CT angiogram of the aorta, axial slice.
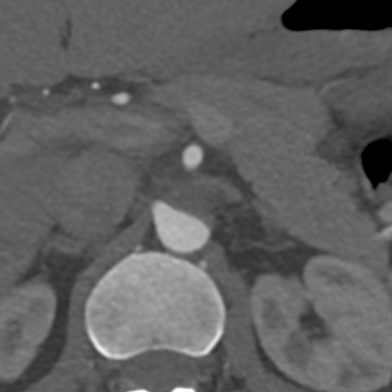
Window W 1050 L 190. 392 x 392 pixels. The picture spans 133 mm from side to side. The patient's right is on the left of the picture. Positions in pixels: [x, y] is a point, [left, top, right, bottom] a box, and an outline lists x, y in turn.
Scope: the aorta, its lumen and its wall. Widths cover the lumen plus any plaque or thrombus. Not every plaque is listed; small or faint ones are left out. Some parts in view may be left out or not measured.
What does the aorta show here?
Aorta: [152, 190, 210, 252]
- finding: dissection
- size: measuring 22 by 20 mm
- true lumen: outline [156, 202, 165, 202, 175, 210, 200, 219, 209, 228, 207, 241, 190, 252, 174, 252, 168, 248, 156, 232, 152, 214], on the posterior side
- non-calcified wall material: outline [174, 190, 191, 190, 199, 194, 209, 207, 210, 223, 175, 209, 163, 200], on the left anterior side